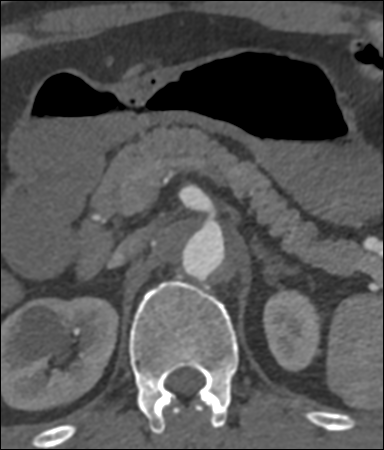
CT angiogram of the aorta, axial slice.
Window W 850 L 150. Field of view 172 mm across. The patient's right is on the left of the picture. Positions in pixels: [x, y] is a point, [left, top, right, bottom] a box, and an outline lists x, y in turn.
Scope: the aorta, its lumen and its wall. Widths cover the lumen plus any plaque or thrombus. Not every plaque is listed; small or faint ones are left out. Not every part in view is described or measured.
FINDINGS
Aorta [173, 209, 240, 284]: non-enhancing thickening of the wall, diameter about 31 mm. Contrast-filled lumen: [203, 253], 45% of the cross-section. Wall thickening: [182, 239], on the right side; [229, 264], along the left posterior wall.
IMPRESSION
Non-enhancing wall thickening of the aorta.